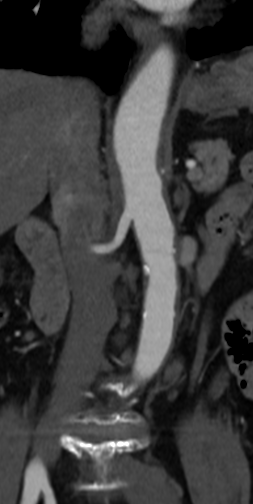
Coronal CT angiogram reformat of the abdominal aorta.
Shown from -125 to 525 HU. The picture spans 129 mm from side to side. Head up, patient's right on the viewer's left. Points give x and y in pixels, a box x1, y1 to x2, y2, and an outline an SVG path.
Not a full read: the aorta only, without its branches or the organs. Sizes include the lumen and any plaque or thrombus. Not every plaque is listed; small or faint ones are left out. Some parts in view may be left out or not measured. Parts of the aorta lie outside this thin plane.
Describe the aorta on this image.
Aorta from the diaphragm to the abdominal part outline M157 46L173 48L174 57L155 164L177 240L179 303L168 355L150 377L136 378L144 261L123 210L113 132L136 65Z: not aneurysmal, dissected or narrowed, greatest width here about 24 mm. Non-calcified wall material: outline M153 47L156 50L132 79L136 65Z, about 60 HU.